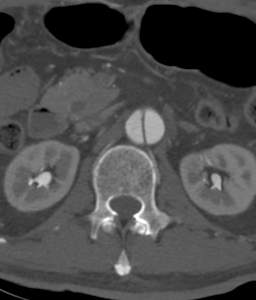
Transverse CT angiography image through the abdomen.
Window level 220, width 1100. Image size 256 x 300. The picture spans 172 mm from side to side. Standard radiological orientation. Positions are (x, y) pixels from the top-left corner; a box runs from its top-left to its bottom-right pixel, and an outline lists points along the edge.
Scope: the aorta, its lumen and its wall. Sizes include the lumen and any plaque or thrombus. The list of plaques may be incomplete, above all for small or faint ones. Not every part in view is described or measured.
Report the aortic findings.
Abdominal aorta outline (146, 110) (154, 111) (162, 120) (163, 133) (161, 137) (154, 142) (135, 142) (126, 131) (126, 122) (135, 112) (143, 112): dissection, 26 x 22 mm. True lumen: (154, 128), along the left wall. False lumen: (134, 127), on the right side, about 390 HU.